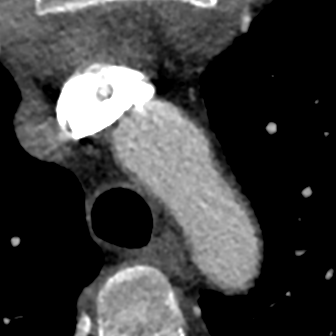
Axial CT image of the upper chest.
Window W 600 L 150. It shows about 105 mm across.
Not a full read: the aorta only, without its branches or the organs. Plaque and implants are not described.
Aortic parts shown: aortic arch.
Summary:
Contrast-enhanced, arterial phase. Attenuation in the aorta is near 240 HU. Normal aorta.